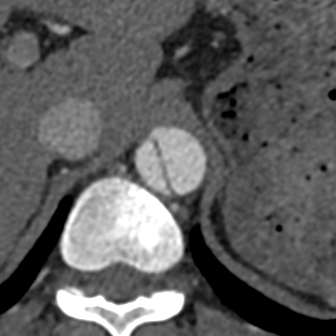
Axial CT angiogram image of the aorta.
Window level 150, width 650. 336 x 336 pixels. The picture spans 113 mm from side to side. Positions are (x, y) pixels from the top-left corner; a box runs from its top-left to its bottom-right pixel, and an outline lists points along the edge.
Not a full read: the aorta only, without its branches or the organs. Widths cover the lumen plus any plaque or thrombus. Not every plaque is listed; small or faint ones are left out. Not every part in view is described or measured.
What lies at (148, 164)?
True lumen of the aorta.
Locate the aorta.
Outline (156, 129) (182, 129) (200, 145) (204, 170) (194, 188) (186, 192) (162, 192) (141, 175) (137, 167) (137, 150).
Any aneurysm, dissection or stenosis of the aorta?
Dissection, with two lumens.
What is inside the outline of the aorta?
True lumen: (148, 164), on the right side. False lumen: outline (156, 129) (182, 129) (200, 145) (204, 170) (194, 188) (176, 192) (171, 185) (161, 159) (159, 139) (154, 134), along the left wall, about 280 HU.
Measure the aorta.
Measuring 23 by 22 mm.